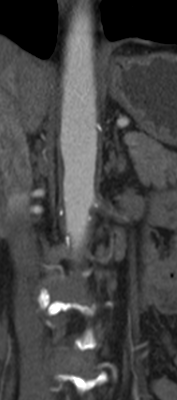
Coronal CT angiography reformat of the abdominal aorta.
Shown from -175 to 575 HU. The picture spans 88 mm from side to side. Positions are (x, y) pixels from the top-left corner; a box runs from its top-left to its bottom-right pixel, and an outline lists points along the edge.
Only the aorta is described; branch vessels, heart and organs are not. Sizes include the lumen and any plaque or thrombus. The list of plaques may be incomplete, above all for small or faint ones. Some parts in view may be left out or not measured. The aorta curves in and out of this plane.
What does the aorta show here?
Aorta from the diaphragm to the abdominal part (61, 15)-(101, 246): no aneurysm, dissection or stenosis, greatest width here about 18 mm. Calcified plaque: (61, 212).